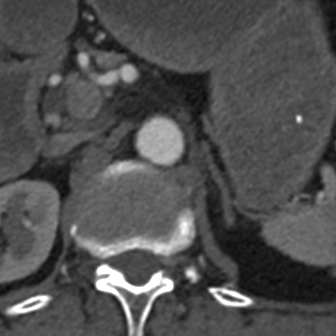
Transverse CT angiography image through the aorta.
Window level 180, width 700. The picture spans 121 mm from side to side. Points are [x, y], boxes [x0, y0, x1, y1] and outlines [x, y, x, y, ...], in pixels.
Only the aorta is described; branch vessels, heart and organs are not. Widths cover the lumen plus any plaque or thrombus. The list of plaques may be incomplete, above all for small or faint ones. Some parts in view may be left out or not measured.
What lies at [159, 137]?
Patent lumen of the aorta.
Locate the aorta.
Outline [154, 121, 170, 123, 180, 136, 180, 150, 169, 161, 153, 161, 138, 146, 140, 131].
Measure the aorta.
About 15 mm across.
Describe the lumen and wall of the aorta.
Patent lumen: about 300 HU.
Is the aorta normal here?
Not aneurysmal, dissected or narrowed.